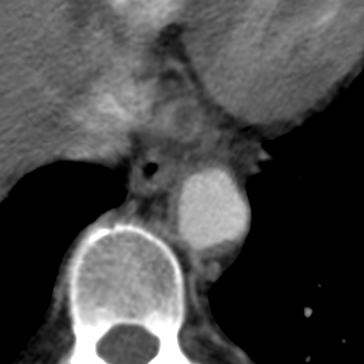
CT angiography of the aorta, axial slice.
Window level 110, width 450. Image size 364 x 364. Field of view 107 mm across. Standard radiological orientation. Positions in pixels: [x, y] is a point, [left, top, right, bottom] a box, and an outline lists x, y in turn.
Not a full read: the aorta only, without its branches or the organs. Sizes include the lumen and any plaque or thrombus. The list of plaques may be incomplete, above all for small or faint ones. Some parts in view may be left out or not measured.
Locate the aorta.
[171, 165, 247, 258].
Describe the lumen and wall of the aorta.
Contrast-filled lumen: outline [215, 168, 231, 179, 245, 203, 245, 229, 233, 239, 193, 248, 178, 230, 182, 185, 192, 175]. Non-calcified plaque or thrombus: outline [177, 183, 181, 185, 179, 218, 173, 231, 171, 189], along the right wall; outline [243, 233, 247, 239, 219, 258, 202, 258, 195, 253], along the posterior wall.
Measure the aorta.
28 x 23 mm.
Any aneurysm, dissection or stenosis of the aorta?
Single lumen, without aneurysm or stenosis.